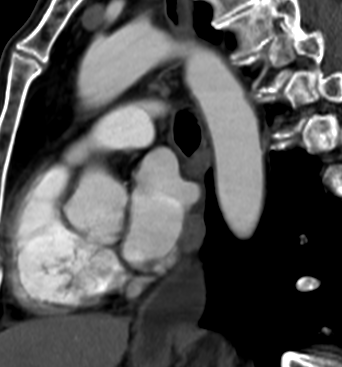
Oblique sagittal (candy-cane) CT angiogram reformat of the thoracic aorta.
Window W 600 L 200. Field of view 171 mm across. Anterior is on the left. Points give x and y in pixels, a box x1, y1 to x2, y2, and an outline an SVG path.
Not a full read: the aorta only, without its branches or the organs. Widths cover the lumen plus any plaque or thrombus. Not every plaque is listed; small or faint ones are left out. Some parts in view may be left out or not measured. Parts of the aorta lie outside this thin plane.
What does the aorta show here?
Aorta from the arch to the descending thoracic part outline M138 17L180 44L214 49L240 80L256 117L263 175L259 215L247 237L230 228L221 208L213 137L180 75L183 64L157 63L97 108L79 96L88 47L98 35L113 34Z: no aneurysm, dissection or stenosis, greatest width here about 28 mm. Non-calcified plaque or thrombus: (x=176, y=61), near 60 HU.